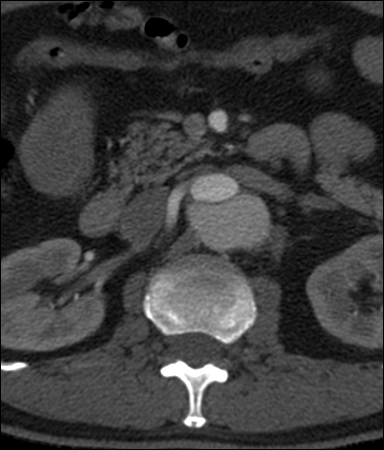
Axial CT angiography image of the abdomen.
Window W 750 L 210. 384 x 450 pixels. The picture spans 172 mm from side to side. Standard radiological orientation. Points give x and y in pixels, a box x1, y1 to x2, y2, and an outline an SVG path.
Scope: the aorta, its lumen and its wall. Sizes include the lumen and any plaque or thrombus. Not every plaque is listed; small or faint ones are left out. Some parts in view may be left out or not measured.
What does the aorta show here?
Abdominal aorta outline M211 173L236 177L247 191L258 195L269 207L272 215V233L267 244L259 252L248 257H230L210 249L195 233L188 218V205L182 197V187L192 177L207 176Z: dissection, about 32 mm wide, cut at a slant. True lumen: outline M212 174L231 177L237 182L238 192L211 201L195 200L192 197V192L195 191L191 190L192 185L198 177Z, on the right anterior side. False lumen: outline M246 195L259 199L266 210L267 218L263 219L267 220L264 237L261 240L252 239V245L236 243L224 250L207 245L201 239L202 234L192 225L193 217L202 208V204L217 206L225 199L244 200Z, on the left posterior side, about 180 HU. Non-calcified wall material: outline M260 243H265V246L248 257H230L224 254L225 249L235 245L249 249Z, on the left posterior side.